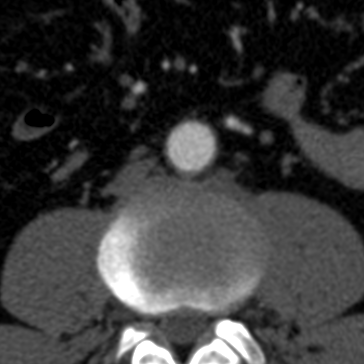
Transverse CT angiography image through the abdomen.
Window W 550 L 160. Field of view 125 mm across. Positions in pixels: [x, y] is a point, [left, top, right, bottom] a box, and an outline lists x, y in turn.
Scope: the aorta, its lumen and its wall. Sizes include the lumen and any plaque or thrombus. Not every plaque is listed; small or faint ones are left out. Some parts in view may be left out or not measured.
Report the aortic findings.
Abdominal aorta: [168, 123, 212, 169]
- finding: no aneurysm, dissection or stenosis
- size: measuring 16 by 15 mm